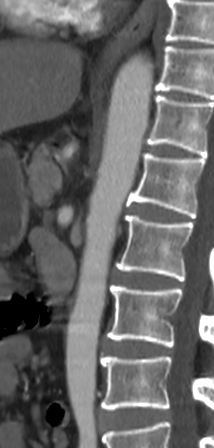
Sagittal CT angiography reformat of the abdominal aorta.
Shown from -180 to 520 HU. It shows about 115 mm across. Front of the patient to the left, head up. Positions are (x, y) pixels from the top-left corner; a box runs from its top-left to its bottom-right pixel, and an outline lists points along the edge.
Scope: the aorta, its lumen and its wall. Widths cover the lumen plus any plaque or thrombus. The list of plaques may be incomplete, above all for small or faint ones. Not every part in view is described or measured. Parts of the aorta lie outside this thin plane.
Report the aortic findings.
Aorta from the diaphragm to the abdominal part outline (135, 58) (150, 65) (151, 89) (146, 124) (131, 184) (115, 218) (106, 263) (104, 298) (95, 346) (94, 423) (78, 423) (67, 376) (67, 328) (77, 284) (81, 282) (88, 240) (87, 218) (103, 159) (113, 89) (123, 67): single lumen, without aneurysm or stenosis, up to about 20 mm wide on this picture.